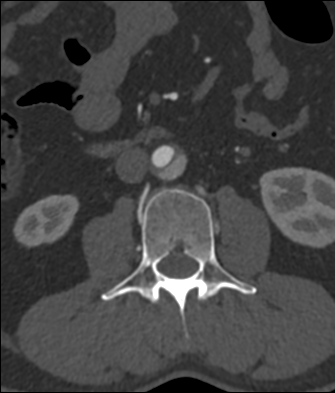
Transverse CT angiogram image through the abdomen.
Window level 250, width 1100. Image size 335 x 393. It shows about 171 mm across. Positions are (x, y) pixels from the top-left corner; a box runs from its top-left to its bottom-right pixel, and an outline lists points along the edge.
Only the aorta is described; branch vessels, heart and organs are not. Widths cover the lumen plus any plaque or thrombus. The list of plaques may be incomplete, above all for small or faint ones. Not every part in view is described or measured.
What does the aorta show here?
[{"segment": "abdominal aorta", "location": "outline (162, 145) (171, 145) (184, 156) (184, 166) (175, 177) (161, 178) (152, 171) (152, 153)", "finding": "dissection, with two lumens", "size": "diameter about 18 mm", "true lumen": "outline (163, 145) (173, 148) (173, 155) (167, 164) (156, 167) (152, 163) (152, 155) (158, 147), on the right anterior side", "false lumen": "(175, 169), on the left posterior side, near 210 HU", "non-calcified wall material": "(156, 171), on the right posterior side; (177, 153), on the left anterior side"}]